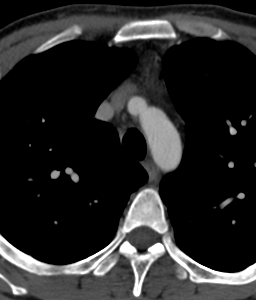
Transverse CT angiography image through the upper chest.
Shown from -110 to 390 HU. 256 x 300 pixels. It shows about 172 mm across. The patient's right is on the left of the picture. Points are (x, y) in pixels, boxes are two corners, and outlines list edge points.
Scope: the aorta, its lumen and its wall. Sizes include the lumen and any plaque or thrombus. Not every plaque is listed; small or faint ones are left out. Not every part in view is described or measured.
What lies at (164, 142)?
Lumen of the aortic arch.
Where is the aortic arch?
Outline (132, 98) (140, 98) (148, 107) (153, 107) (161, 111) (174, 127) (180, 143) (180, 159) (174, 168) (165, 170) (155, 161) (148, 142) (148, 137) (140, 121) (140, 116) (138, 114) (133, 114) (128, 108) (129, 101).
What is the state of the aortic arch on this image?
Unremarkable.
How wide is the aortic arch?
Cut lengthwise, about 20 mm wide.
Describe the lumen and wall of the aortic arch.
Lumen: about 210 HU.